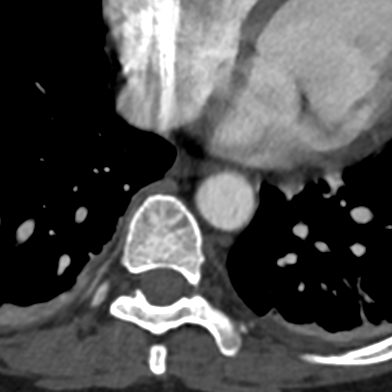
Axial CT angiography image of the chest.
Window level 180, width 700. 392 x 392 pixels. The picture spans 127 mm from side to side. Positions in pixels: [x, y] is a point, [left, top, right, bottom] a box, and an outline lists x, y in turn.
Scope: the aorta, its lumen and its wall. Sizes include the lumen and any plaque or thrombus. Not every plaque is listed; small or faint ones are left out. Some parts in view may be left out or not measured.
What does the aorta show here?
Descending aorta [196, 172, 253, 229]: single lumen, without aneurysm or stenosis, diameter about 19 mm.